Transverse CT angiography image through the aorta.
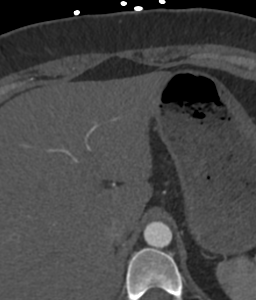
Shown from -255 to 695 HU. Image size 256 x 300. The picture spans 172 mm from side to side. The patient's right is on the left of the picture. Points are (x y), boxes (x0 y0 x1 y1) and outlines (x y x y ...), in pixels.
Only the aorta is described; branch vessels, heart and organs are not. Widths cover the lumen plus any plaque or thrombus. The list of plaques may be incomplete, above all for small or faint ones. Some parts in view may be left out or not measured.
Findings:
Aorta (144 222 171 246): unremarkable, diameter about 18 mm.
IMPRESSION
Normal aorta here.